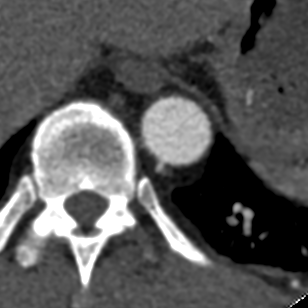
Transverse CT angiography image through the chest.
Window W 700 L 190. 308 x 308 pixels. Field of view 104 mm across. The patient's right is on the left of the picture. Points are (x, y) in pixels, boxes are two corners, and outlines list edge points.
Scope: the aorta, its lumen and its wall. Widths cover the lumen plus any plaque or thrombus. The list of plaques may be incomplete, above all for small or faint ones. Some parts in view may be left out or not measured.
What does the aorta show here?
[{"segment": "descending aorta", "location": "outline (166, 97) (191, 101) (208, 122) (210, 140) (206, 148) (196, 160) (186, 164) (162, 162) (144, 144) (144, 115) (156, 101)", "finding": "unremarkable", "size": "diameter about 23 mm"}]